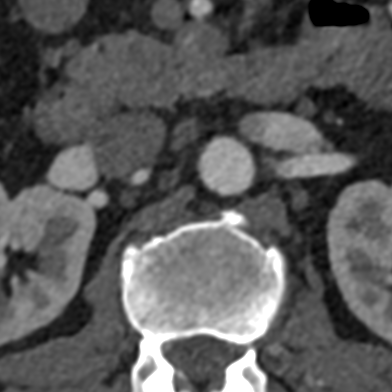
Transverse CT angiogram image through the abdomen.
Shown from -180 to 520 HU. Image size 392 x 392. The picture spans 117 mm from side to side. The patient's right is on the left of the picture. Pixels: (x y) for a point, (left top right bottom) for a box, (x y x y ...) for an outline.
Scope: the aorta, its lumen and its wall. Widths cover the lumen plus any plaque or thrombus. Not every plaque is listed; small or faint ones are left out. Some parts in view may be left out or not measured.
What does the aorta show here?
Abdominal aorta: (203 139 251 192)
- finding: no aneurysm, dissection or stenosis
- size: measuring 16 by 15 mm